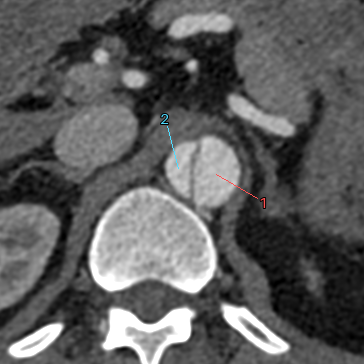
Axial CT angiography image of the aorta.
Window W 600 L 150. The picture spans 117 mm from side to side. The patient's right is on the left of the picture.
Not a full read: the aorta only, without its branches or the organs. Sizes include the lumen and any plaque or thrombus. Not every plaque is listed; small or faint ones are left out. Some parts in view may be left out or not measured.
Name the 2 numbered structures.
1. False lumen of the aorta.
2. True lumen of the aorta.
Dissection of the aorta.